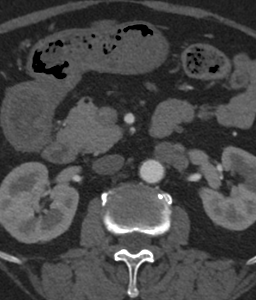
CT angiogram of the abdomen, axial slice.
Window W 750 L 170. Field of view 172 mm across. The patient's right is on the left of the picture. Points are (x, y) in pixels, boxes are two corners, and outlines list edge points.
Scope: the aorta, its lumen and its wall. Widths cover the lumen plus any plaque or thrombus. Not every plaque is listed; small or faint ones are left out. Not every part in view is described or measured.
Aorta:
Abdominal aorta (141, 161)-(162, 181): no aneurysm, dissection or stenosis, about 14 mm across.
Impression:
No aneurysm, dissection or stenosis here.